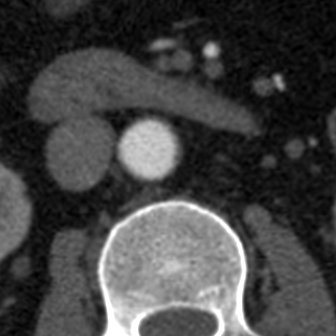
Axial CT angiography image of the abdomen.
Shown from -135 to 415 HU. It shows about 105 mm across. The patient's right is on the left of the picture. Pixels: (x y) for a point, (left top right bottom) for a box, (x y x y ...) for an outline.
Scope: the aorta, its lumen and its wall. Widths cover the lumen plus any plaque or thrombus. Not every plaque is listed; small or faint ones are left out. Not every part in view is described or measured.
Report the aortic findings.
Abdominal aorta: outline (139 121 156 121 170 128 178 141 174 167 159 178 135 174 119 156 122 138)
- finding: no aneurysm, dissection or stenosis
- size: about 18 mm across